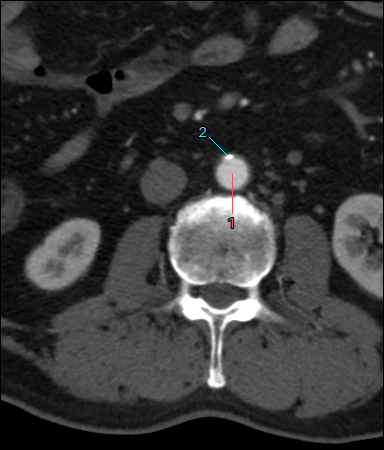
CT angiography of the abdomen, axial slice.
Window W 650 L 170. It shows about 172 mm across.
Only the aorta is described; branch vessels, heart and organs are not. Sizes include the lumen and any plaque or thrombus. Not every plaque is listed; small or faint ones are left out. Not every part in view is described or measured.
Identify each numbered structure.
1. Contrast-filled lumen of the abdominal aorta.
2. Wall calcification in the abdominal aorta.
No aneurysm, dissection or stenosis here. Atherosclerosis, with aortic wall calcification.